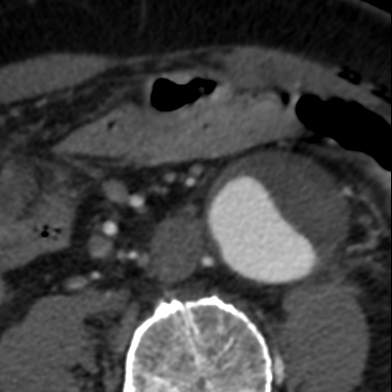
Axial CT angiography image of the abdomen.
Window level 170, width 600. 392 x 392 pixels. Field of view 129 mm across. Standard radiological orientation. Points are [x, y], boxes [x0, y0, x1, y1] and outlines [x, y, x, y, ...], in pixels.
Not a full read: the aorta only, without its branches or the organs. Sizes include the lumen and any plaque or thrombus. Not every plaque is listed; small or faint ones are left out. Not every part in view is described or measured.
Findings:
Abdominal aorta [209, 150, 344, 285]: aneurysmal dilatation, 45 x 45 mm. Patent lumen: outline [242, 176, 258, 182, 279, 215, 312, 246, 314, 264, 305, 275, 287, 281, 254, 279, 234, 269, 223, 258, 219, 242, 211, 232, 209, 211, 225, 185], along the right posterior wall. Non-calcified plaque or thrombus: outline [266, 150, 287, 150, 313, 160, 328, 173, 340, 193, 344, 207, 342, 236, 334, 254, 315, 273, 311, 272, 315, 264, 313, 246, 280, 215, 258, 181, 242, 175, 228, 181, 221, 190, 217, 189, 232, 166], on the left anterior side.
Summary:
Aneurysm of the abdominal aorta. Non-calcified plaque or thrombus.